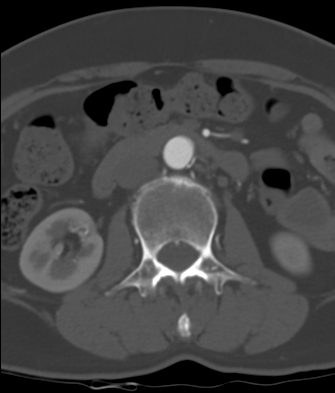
CT angiogram of the abdomen, axial slice.
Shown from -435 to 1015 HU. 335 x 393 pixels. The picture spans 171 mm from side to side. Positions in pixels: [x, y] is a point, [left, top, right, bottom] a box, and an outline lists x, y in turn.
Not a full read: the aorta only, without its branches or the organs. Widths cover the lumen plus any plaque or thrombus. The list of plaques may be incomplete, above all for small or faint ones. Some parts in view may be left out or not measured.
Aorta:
Abdominal aorta [162, 136, 198, 171]: not aneurysmal, dissected or narrowed, 19 x 18 mm. Contrast-filled lumen: outline [175, 136, 185, 136, 193, 143, 193, 153, 190, 159, 179, 169, 169, 167, 162, 156, 165, 144]. Non-calcified wall material: [196, 148], on the left side.
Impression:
No aneurysm, dissection or stenosis here. Atherosclerosis, with non-calcified plaque or thrombus.